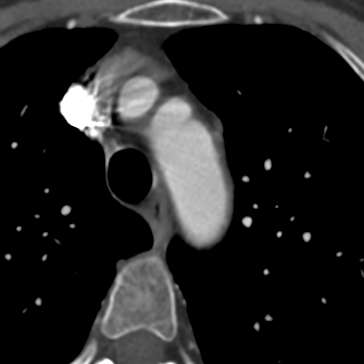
Axial CT angiogram image of the upper chest.
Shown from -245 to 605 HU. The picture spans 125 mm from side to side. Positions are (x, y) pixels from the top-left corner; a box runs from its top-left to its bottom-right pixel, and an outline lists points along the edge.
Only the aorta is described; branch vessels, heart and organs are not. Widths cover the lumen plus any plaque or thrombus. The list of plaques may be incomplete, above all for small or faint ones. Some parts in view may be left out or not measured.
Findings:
Aortic arch outline (158, 124) (197, 124) (211, 140) (213, 160) (223, 188) (223, 209) (217, 226) (208, 235) (195, 235) (181, 217) (153, 138) (153, 129): no aneurysm, dissection or stenosis, seen along its length, about 18 mm in width. Patent lumen: about 370 HU.
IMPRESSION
No aneurysm, dissection or stenosis here.